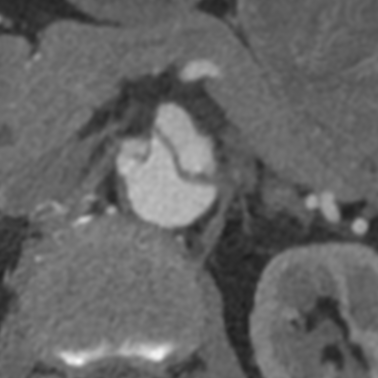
Axial CT angiogram image of the aorta.
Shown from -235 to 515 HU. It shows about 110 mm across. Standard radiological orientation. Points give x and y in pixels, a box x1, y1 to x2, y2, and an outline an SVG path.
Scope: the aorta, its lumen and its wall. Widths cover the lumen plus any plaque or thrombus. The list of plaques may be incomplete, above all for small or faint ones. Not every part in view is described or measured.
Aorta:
Aorta outline M163 132H193L210 151L201 177L212 190V200L187 223L172 226L145 219L128 198L130 165Z: dissection, 29 x 24 mm. True lumen: outline M154 137L171 154L173 168L182 181L207 185L212 190V200L187 223L161 226L149 221L128 198L130 165L149 158Z, on the right posterior side, near 280 HU. False lumen: outline M169 132H193L207 146L210 160L195 173L184 168Z, along the left anterior wall, about 270 HU.
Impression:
Dissection of the aorta.